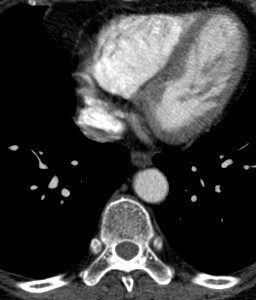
Transverse CT angiogram image through the chest.
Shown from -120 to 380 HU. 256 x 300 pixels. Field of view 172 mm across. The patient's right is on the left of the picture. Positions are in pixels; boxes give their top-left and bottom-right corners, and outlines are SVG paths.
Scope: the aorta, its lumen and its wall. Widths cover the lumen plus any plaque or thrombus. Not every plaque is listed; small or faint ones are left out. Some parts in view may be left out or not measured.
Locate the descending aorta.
x1=135 y1=170 x2=166 y2=201.
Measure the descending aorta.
Diameter about 22 mm.
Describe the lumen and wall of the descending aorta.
Contrast-filled lumen: near 240 HU.
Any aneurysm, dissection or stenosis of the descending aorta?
Normal.